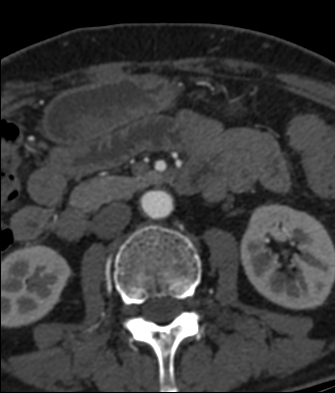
CT angiogram of the abdomen, axial slice.
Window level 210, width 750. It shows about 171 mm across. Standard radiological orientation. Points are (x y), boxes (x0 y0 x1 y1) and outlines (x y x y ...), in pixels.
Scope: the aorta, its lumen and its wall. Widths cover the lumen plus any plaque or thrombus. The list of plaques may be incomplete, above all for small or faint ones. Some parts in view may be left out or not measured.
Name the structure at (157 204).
Patent lumen of the abdominal aorta.
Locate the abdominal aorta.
(141 191 172 218).
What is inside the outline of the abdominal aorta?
Patent lumen: about 350 HU.
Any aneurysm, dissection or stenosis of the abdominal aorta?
Not aneurysmal, dissected or narrowed.
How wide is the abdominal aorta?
Measuring 17 by 14 mm.